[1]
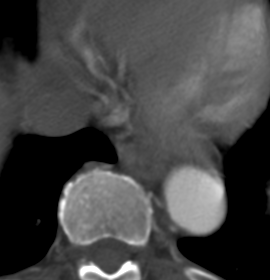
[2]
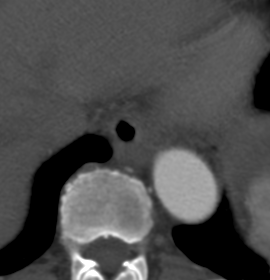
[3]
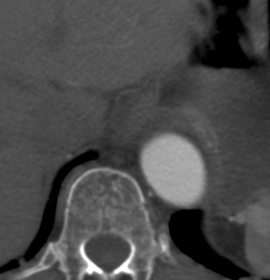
Axial CT angiogram series of the aorta from top to bottom.
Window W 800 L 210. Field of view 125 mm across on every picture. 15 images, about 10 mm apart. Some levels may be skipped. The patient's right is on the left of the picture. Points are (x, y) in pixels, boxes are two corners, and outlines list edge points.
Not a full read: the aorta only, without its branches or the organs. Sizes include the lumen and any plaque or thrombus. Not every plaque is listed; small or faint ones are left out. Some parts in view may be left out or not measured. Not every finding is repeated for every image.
Image 2. Aorta outline (170, 149) (193, 152) (214, 177) (217, 200) (212, 211) (198, 221) (186, 221) (176, 217) (164, 206) (154, 188) (155, 160) (161, 152): single lumen, without aneurysm or stenosis, short axis about 27 mm (oblique cut).
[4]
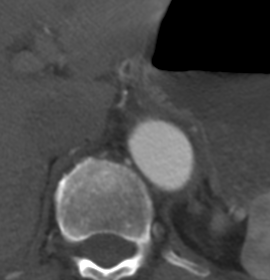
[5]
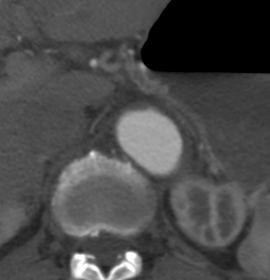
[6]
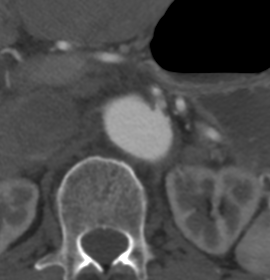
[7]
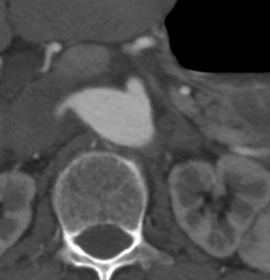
Image 7. Abdominal aorta outline (97, 87) (120, 91) (131, 90) (148, 100) (153, 134) (145, 144) (127, 146) (108, 143) (78, 116) (74, 111) (74, 94): no aneurysm, dissection or stenosis, short axis about 25 mm (oblique cut).
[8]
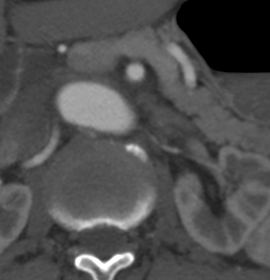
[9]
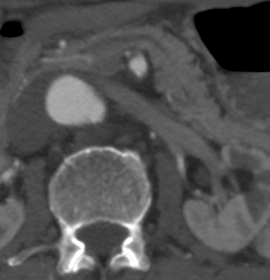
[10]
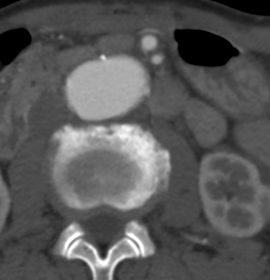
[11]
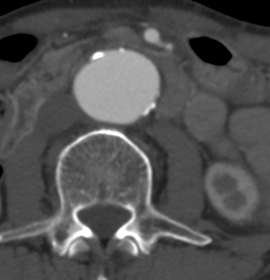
Image 11. Abdominal aorta outline (118, 48) (131, 49) (144, 55) (154, 64) (159, 75) (159, 94) (154, 99) (154, 106) (142, 118) (126, 124) (94, 119) (78, 104) (74, 95) (75, 75) (90, 57) (96, 51): aneurysmal, short axis about 35 mm (oblique cut). Calcified plaque: (97, 55), along the right anterior wall; (152, 105), on the left posterior side.
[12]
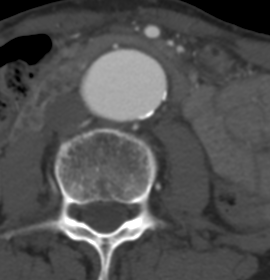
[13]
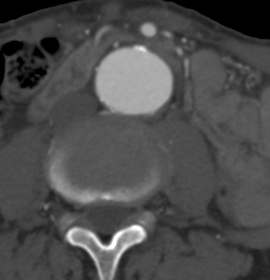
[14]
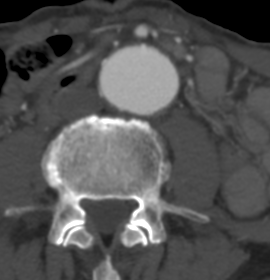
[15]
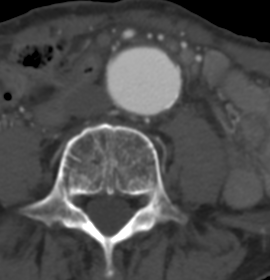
Image 12. Abdominal aorta outline (114, 49) (136, 49) (156, 60) (164, 72) (166, 97) (147, 118) (115, 121) (101, 117) (86, 105) (81, 96) (81, 82) (90, 65): aneurysm, measuring 40 by 34 mm. Calcified plaque: (148, 114), on the left posterior side; (164, 94), on the left side.
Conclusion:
Aneurysm of the abdominal aorta, seen from images 10 to 15, widest on image 11 (short axis about 35 mm). Mild dilatation of the aorta, seen on image 4. Calcified plaque.